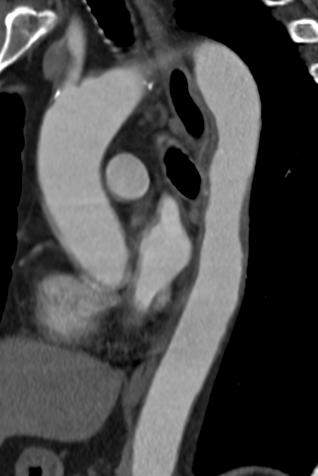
Oblique sagittal (candy-cane) CT angiography reformat of the thoracic aorta.
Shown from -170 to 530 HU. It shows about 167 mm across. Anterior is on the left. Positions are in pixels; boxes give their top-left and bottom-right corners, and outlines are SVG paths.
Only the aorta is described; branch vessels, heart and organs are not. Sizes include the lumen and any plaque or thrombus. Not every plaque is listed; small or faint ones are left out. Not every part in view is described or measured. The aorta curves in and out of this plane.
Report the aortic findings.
Ascending aorta x1=39 y1=69 x2=142 y2=272: borderline in width, below aneurysm size; no dissection or stenosis, up to about 35 mm wide on this picture. Calcified plaque: (x=58, y=93).
Aorta from the descending thoracic part to the diaphragm outline M206 43L233 52L251 76L258 97L261 119L257 121L248 176L253 179L247 180L243 193L248 200L249 224L243 291L187 410L170 475H133L137 428L193 290L206 233L212 121L206 104L193 93L202 91L195 52Z: single lumen, without aneurysm or stenosis, up to about 27 mm wide on this picture. Non-calcified plaque or thrombus: (x=215, y=136); (x=242, y=281); (x=243, y=227).